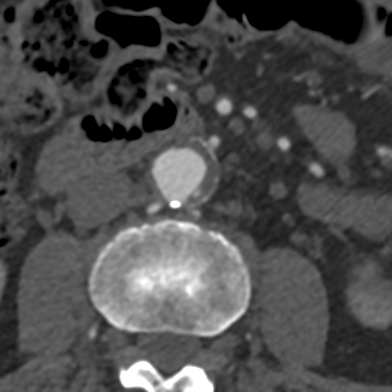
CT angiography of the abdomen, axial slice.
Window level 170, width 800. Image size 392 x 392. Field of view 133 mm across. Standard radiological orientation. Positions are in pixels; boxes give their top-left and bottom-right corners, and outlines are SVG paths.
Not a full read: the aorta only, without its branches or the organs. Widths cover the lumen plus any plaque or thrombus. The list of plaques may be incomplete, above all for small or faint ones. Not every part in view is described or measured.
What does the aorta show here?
[{"segment": "abdominal aorta", "location": "outline M181 136L200 140L213 153L217 161V180L198 201L170 206L152 180V161L167 142Z", "finding": "wall thickening from plaque or thrombus, without a tight stenosis", "size": "24 x 22 mm", "patent lumen": "(x=178, y=172), taking 55% of the vessel's area, near 320 HU", "non-calcified wall material": "outline M175 138L195 140L217 165L213 188L204 197L198 196L195 202H187L186 198L190 194L198 196L196 188L206 172V165L202 157L188 147L163 151L162 147Z, along the left wall", "calcified plaque": "(x=175, y=204), along the posterior wall"}]